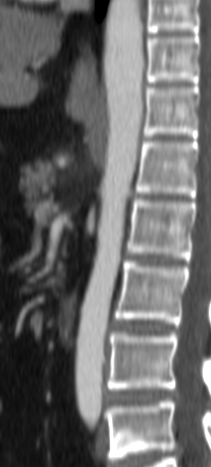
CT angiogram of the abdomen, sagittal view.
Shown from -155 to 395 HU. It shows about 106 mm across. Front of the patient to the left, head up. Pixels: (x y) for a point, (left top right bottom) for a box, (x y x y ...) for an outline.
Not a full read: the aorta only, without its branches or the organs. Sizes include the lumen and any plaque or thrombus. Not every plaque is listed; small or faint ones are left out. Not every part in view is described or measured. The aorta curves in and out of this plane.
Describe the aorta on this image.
[{"segment": "aorta from the descending thoracic part to the abdominal part", "location": "outline (113 0 136 0 138 5 142 27 142 114 136 139 135 170 124 199 119 262 112 281 101 342 99 414 91 423 82 414 78 402 78 339 82 309 100 244 98 229 102 218 102 187 110 133 105 77 106 29)", "finding": "not aneurysmal, dissected or narrowed", "size": "up to about 19 mm wide on this picture"}]